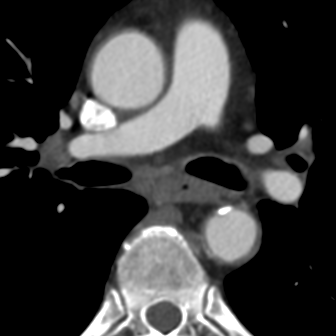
Axial CT angiography image of the chest.
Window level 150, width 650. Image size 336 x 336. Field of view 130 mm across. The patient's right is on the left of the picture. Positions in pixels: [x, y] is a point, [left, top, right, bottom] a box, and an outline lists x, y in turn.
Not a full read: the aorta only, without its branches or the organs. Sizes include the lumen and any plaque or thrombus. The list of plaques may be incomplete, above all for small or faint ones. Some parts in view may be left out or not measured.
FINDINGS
Ascending aorta [87, 27, 167, 112]: no aneurysm, dissection or stenosis, about 33 mm across.
Descending thoracic aorta [201, 205, 259, 265]: no aneurysm, dissection or stenosis, measuring 24 by 22 mm.
IMPRESSION
No aneurysm, dissection or stenosis here.